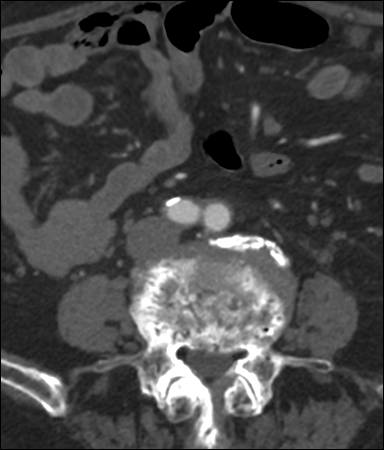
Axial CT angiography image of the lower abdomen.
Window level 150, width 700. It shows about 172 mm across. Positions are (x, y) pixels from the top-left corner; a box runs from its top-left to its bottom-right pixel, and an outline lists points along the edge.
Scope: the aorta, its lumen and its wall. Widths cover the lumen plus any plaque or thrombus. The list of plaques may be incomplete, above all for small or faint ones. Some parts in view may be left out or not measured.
Findings:
Right iliac artery outline (173, 195) (179, 195) (197, 209) (197, 215) (191, 221) (180, 221) (170, 215) (167, 199): single lumen, without aneurysm or stenosis, about 10 mm wide, cut at a slant. Patent lumen: (184, 212), about 270 HU. Wall calcification: (170, 202), along the right anterior wall.
Left iliac artery outline (211, 206) (221, 206) (227, 212) (227, 221) (220, 228) (211, 228) (206, 223) (206, 211): single lumen, without aneurysm or stenosis, measuring 11 by 10 mm.
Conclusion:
No aneurysm, dissection or stenosis here. Atherosclerosis, with calcified plaque.